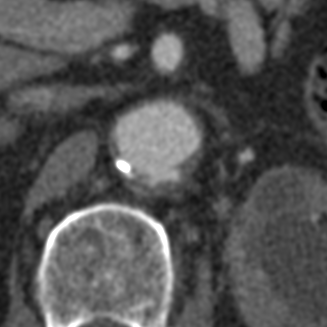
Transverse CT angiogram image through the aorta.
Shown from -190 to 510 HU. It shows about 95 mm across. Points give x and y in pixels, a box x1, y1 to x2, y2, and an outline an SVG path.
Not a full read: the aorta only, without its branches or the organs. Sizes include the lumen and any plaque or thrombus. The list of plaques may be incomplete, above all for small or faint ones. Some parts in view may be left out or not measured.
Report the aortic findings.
Aorta: outline M147 105L177 107L196 131L194 163L177 182L165 187L135 182L121 175L114 165L119 123Z
- finding: no aneurysm, dissection or stenosis
- size: diameter about 25 mm
- contrast-filled lumen: outline M154 105L177 107L196 131V147L171 167L177 177L155 181L129 157H123L116 133L126 116Z, near 260 HU
- non-calcified plaque or thrombus: (x=184, y=166), on the left posterior side
- wall calcification: (x=123, y=166), on the right posterior side